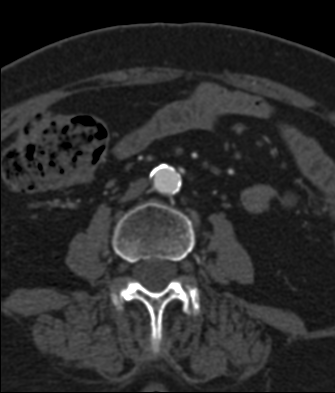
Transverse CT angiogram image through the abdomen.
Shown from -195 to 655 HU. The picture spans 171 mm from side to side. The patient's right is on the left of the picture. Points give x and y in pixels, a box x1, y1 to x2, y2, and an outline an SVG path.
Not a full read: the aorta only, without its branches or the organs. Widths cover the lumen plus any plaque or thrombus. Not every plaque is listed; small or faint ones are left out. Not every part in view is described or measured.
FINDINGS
Abdominal aorta x1=151 y1=164 x2=181 y2=193: not aneurysmal, dissected or narrowed, 17 x 14 mm. Patent lumen: outline M163 170H169L176 176L175 183L167 193L160 192L153 186V178Z, near 360 HU. Calcified plaque: (x=162, y=166).
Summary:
No aneurysm, dissection or stenosis here. Atherosclerosis, with calcified plaque.